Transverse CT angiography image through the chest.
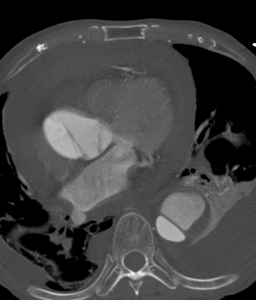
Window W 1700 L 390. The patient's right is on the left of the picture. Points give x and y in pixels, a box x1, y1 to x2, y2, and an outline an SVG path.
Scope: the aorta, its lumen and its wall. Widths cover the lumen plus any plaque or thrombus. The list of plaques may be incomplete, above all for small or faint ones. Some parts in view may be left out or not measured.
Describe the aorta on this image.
Descending aorta outline M181 187L191 188L197 191L204 198L208 206V218L201 230L194 235L181 241H171L161 236L158 232L156 227V219L160 214V209L166 196L171 191Z: dissected, with a true and a false lumen. True lumen: outline M158 216H163L169 221H172V223L182 231L185 238L181 241H171L161 236L156 227V219Z, on the right posterior side. False lumen: outline M173 193L197 194L203 200L204 207L202 213L186 230L180 228L161 210L163 201Z, on the anterior side, about 420 HU. Non-calcified wall material: (x=186, y=190), on the anterior side; (x=198, y=226), along the left posterior wall.